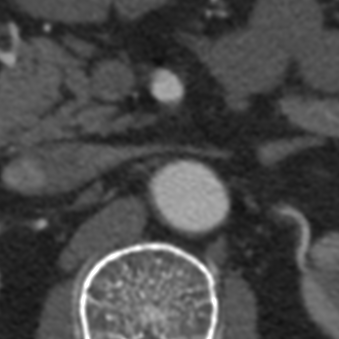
CT angiography of the aorta, axial slice.
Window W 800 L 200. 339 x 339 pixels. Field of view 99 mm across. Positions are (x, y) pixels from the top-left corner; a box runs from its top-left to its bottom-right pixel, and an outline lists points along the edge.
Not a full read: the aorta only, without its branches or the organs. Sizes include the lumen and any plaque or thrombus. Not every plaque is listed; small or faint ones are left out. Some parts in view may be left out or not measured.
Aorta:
Aorta (153, 162)-(226, 230): single lumen, without aneurysm or stenosis, measuring 23 by 19 mm.
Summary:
No aneurysm, dissection or stenosis here.